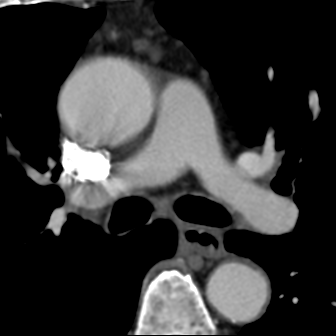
Axial CT angiogram image of the chest.
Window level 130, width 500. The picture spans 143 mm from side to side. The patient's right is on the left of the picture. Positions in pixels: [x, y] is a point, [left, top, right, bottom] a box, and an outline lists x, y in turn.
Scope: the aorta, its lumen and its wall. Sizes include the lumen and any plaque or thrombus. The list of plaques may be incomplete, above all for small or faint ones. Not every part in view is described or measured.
Aorta:
Ascending aorta [60, 59, 151, 145]: slightly wide (borderline), with no dissection or stenosis, about 38 mm across.
Descending thoracic aorta [207, 257, 273, 319]: not aneurysmal, dissected or narrowed, 28 x 26 mm. Patent lumen: outline [229, 264, 243, 265, 257, 273, 265, 284, 264, 302, 258, 311, 247, 319, 232, 319, 208, 297, 211, 278, 221, 267], about 210 HU. Non-calcified wall material: [253, 266], on the left anterior side.
Conclusion:
Borderline calibre of the ascending aorta. Atherosclerosis, with non-calcified plaque or thrombus.